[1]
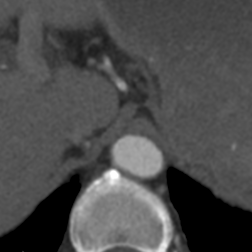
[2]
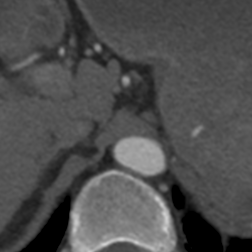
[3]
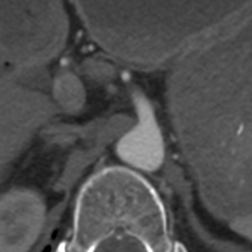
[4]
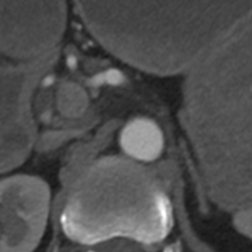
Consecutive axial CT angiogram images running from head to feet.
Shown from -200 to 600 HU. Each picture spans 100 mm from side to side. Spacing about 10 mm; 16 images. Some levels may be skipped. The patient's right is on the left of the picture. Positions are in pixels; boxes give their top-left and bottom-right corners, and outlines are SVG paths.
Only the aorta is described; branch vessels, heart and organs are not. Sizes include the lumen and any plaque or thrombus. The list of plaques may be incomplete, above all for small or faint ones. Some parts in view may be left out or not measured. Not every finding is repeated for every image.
Image 3. Aorta outline M134 130L154 132L160 138L161 160L155 166L142 168L118 152L122 140Z: single lumen, without aneurysm or stenosis, measuring 18 by 15 mm.
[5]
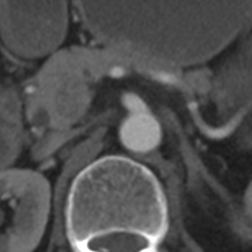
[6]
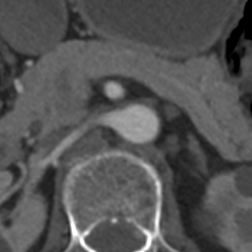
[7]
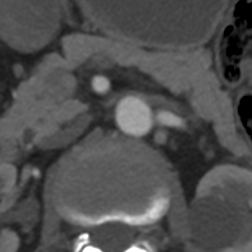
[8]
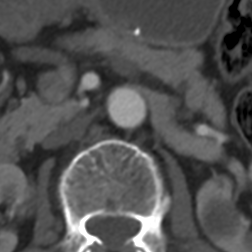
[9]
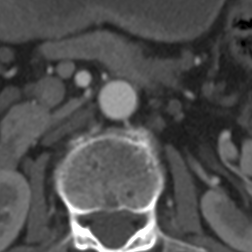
Image 8. Abdominal aorta outline M118 90H131L143 102V115L134 124H120L110 112L112 96Z: single lumen, without aneurysm or stenosis, diameter about 14 mm.
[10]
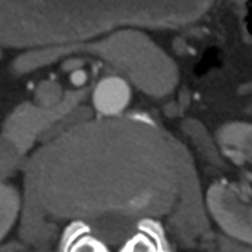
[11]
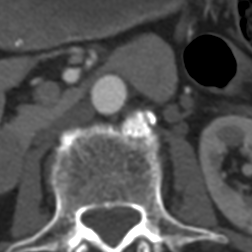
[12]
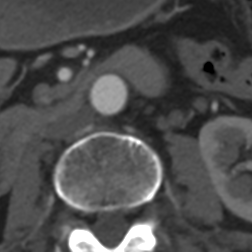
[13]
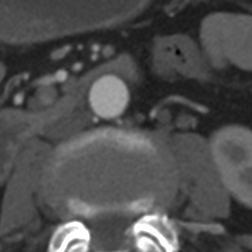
Image 13. Abdominal aorta outline M103 78H114L124 86L126 100L116 114H98L91 103L93 87Z: not aneurysmal, dissected or narrowed, 15 x 14 mm.
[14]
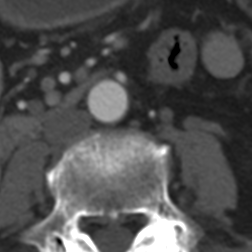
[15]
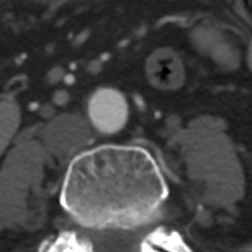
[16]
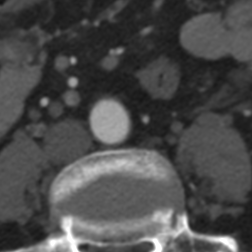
Image 16. Abdominal aorta outline M101 102L115 103L126 117V131L116 141H105L93 129L91 116Z: no aneurysm, dissection or stenosis, measuring 16 by 14 mm.
Conclusion:
No aneurysm, dissection or stenosis on these images.